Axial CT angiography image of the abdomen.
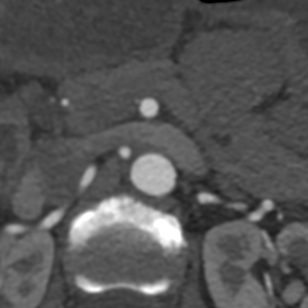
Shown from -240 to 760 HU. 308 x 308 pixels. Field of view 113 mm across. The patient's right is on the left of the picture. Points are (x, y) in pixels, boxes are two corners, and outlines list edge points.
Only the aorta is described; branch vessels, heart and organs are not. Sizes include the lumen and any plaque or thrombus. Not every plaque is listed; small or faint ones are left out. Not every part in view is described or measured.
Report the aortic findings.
Abdominal aorta: outline (143, 154) (161, 154) (173, 166) (173, 186) (166, 193) (151, 195) (131, 180) (132, 164)
- finding: no aneurysm, dissection or stenosis
- size: diameter about 16 mm
- lumen: about 470 HU